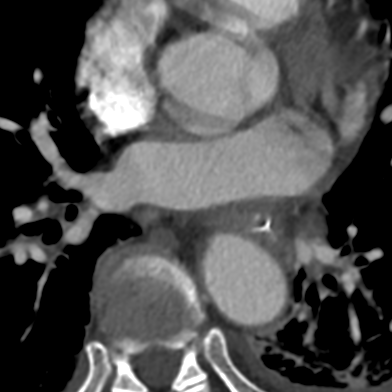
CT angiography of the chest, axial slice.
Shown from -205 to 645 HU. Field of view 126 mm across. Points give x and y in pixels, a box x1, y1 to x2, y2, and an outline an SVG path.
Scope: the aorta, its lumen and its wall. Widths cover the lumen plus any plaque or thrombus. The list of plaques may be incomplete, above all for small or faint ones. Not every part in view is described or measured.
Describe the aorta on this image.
Proximal ascending aorta: x1=159 y1=33 x2=275 y2=124
- finding: no dissection or stenosis seen; the true width is hard to judge on this cut
- size: about 27 mm wide, cut at a slant
- patent lumen: about 320 HU
Descending aorta: x1=205 y1=234 x2=285 y2=324
- finding: not aneurysmal, dissected or narrowed
- size: short axis about 23 mm (oblique cut)